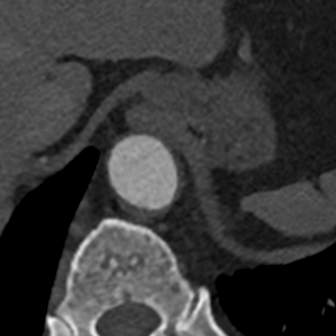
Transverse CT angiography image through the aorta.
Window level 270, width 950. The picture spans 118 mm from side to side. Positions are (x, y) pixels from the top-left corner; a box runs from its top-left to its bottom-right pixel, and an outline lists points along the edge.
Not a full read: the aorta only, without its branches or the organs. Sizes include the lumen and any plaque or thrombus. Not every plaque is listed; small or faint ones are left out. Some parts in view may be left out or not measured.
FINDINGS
Aorta (108, 135)-(177, 209): no aneurysm, dissection or stenosis, 28 x 23 mm.
IMPRESSION
No aneurysm, dissection or stenosis here.